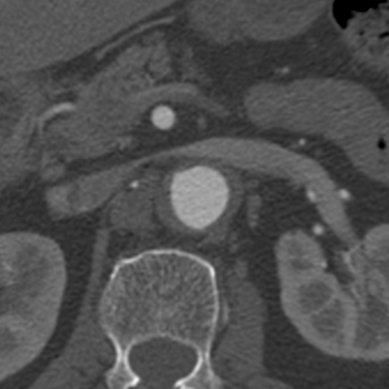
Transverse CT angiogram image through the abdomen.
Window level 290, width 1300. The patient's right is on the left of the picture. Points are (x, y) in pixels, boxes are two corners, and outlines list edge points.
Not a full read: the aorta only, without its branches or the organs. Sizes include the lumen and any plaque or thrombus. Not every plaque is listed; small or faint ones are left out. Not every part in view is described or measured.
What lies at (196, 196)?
Contrast-filled lumen of the abdominal aorta.
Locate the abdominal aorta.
(161, 164)-(236, 234).
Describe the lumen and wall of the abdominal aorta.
Contrast-filled lumen: outline (197, 166) (215, 171) (227, 187) (223, 210) (213, 220) (208, 218) (208, 223) (202, 227) (185, 223) (175, 213) (171, 197) (175, 176), about 460 HU. Non-calcified wall material: (218, 223), on the posterior side.
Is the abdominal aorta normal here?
Not aneurysmal, dissected or narrowed.